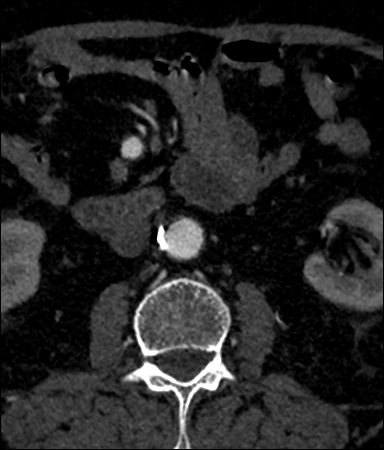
Transverse CT angiogram image through the abdomen.
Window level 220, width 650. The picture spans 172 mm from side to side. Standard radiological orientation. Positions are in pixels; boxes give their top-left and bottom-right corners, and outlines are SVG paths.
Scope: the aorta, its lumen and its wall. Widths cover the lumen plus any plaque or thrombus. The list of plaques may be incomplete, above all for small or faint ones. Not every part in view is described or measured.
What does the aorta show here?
Abdominal aorta: x1=159 y1=219 x2=201 y2=257
- finding: no aneurysm, dissection or stenosis
- size: 20 x 17 mm
- contrast-filled lumen: about 320 HU
- calcified plaque: (x=162, y=243), on the right side